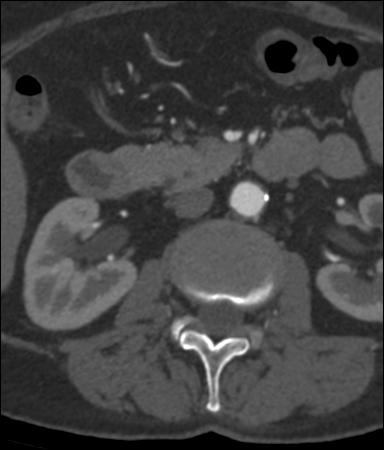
CT angiogram of the abdomen, axial slice.
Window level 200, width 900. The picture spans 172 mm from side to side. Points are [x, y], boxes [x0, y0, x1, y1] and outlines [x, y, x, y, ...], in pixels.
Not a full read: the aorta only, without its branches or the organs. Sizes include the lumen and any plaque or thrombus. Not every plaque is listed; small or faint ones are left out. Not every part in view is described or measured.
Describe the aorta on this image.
[{"segment": "abdominal aorta", "location": "[230, 180, 267, 216]", "finding": "no aneurysm, dissection or stenosis", "size": "about 16 mm across", "patent lumen": "near 400 HU", "wall calcification": "[266, 197], on the left side"}]